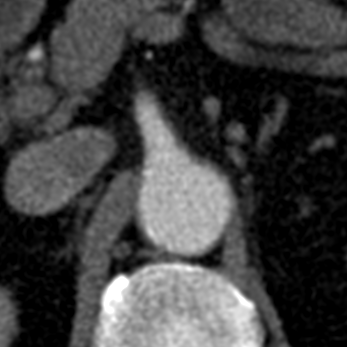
CT angiogram of the abdomen, axial slice.
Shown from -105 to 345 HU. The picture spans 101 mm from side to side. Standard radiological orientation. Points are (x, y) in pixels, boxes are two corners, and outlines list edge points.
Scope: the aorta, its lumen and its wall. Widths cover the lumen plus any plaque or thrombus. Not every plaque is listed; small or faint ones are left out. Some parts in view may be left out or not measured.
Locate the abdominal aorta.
Outline (173, 155) (185, 155) (194, 164) (213, 171) (227, 185) (227, 225) (201, 255) (187, 255) (155, 244) (141, 220) (138, 192) (143, 185) (143, 169).
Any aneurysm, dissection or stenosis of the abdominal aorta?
Mildly dilated; no dissection or stenosis.
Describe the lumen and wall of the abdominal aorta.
Contrast-filled lumen: about 200 HU.
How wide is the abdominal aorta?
Diameter about 28 mm.